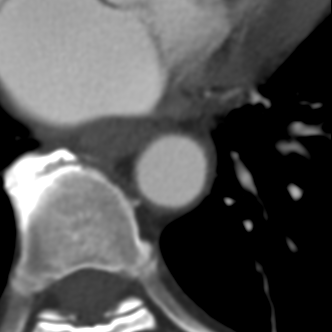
CT angiogram of the chest, axial slice.
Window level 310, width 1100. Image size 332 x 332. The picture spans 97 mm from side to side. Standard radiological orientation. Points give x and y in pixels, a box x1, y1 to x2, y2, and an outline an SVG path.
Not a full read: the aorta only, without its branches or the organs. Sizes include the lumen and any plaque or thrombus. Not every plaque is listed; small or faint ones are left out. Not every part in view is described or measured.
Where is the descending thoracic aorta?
x1=137 y1=136 x2=205 y2=206.
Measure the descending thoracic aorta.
Diameter about 21 mm.
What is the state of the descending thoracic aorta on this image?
No aneurysm, dissection or stenosis.
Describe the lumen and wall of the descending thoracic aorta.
Patent lumen: about 470 HU.